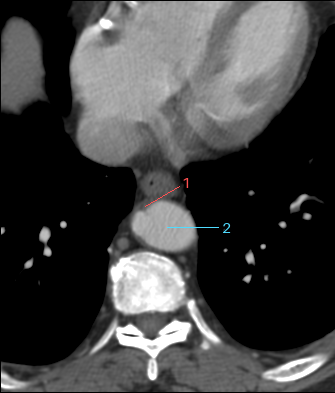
Axial CT angiography image of the aorta.
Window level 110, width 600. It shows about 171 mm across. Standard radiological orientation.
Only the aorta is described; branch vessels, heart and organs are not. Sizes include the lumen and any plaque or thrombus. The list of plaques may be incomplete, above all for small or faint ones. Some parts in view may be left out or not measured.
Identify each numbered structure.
1. Non-calcified wall material in the aorta.
2. Contrast-filled lumen of the aorta.
No aneurysm, dissection or stenosis here. Non-calcified plaque or thrombus.